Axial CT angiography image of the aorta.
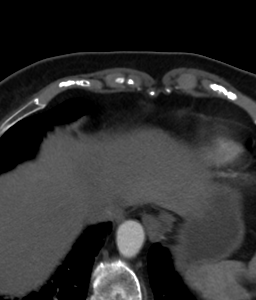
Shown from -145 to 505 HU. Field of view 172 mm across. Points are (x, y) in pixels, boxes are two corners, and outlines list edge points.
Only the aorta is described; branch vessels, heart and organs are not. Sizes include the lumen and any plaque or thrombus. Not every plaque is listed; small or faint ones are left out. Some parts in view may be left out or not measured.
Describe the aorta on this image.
[{"segment": "aorta", "location": "(118, 221)-(142, 255)", "finding": "no aneurysm, dissection or stenosis", "size": "short axis about 17 mm (oblique cut)"}]